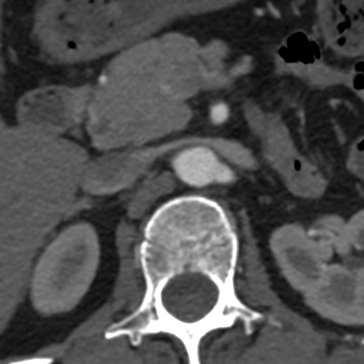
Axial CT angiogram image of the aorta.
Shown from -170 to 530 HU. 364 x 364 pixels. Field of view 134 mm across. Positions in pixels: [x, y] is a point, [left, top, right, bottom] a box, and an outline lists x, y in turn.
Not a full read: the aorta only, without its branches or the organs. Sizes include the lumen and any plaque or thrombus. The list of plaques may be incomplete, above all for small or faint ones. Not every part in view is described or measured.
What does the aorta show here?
Aorta outline [194, 148, 202, 148, 214, 158, 221, 167, 218, 178, 203, 184, 192, 184, 180, 176, 177, 159]: unremarkable, about 13 mm wide, cut at a slant.